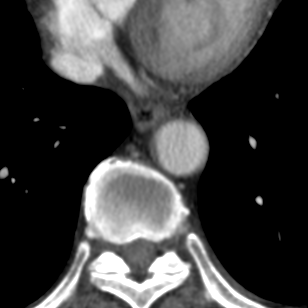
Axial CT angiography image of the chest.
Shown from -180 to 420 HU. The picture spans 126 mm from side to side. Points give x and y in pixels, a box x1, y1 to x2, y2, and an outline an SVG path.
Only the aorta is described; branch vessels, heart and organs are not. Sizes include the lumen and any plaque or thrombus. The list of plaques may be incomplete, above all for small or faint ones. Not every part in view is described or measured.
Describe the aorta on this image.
[{"segment": "descending aorta", "location": "x1=157 y1=121 x2=206 y2=173", "finding": "unremarkable", "size": "about 21 mm across"}]